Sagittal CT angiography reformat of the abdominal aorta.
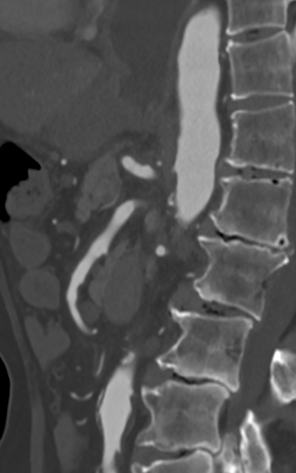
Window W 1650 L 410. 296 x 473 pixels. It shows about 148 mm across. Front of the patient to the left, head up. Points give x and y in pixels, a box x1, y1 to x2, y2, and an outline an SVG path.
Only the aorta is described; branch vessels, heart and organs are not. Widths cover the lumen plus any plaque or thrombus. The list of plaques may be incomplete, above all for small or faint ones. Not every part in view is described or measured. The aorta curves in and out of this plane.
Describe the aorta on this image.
Aorta from the descending thoracic part to the abdominal part: x1=167 y1=9 x2=223 y2=223
- finding: no aneurysm, dissection or stenosis
- size: up to about 21 mm wide on this picture
- non-calcified plaque or thrombus: (x=221, y=59), near 30 HU
Abdominal aorta: x1=96 y1=351 x2=135 y2=444
- finding: not aneurysmal, dissected or narrowed
- size: greatest width here about 19 mm
- contrast-filled lumen: outline M125 363L131 367L132 371L131 411L120 437V443L105 444L100 420L101 399L109 381L117 369Z
- non-calcified plaque or thrombus: (x=128, y=429), near 20 HU